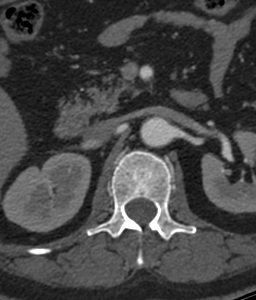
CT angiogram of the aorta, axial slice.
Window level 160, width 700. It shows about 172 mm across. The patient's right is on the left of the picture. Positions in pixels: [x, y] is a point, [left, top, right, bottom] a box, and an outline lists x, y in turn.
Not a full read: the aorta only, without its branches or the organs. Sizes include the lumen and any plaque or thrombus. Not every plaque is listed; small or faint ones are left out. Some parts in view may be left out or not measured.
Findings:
Aorta outline [153, 118, 161, 118, 175, 129, 175, 135, 166, 143, 151, 145, 143, 139, 142, 127, 147, 121]: not aneurysmal, dissected or narrowed, 23 x 19 mm. Contrast-filled lumen: near 260 HU.
IMPRESSION
No aneurysm, dissection or stenosis here.